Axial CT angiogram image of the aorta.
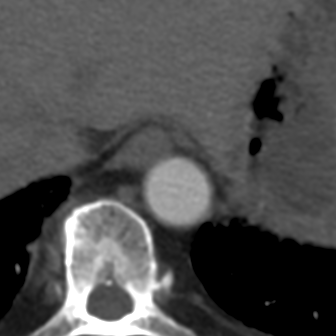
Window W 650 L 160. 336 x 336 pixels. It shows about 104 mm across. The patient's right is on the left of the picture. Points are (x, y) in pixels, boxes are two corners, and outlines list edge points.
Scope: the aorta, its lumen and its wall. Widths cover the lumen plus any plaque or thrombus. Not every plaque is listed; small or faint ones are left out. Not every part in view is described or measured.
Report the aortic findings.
Aorta (142, 155)-(217, 230): no aneurysm, dissection or stenosis, about 24 mm across. Lumen: outline (171, 160) (191, 164) (204, 177) (208, 190) (204, 208) (189, 221) (173, 221) (170, 217) (174, 211) (160, 215) (149, 202) (147, 193) (153, 171). Non-calcified wall material: (212, 197), along the left posterior wall.